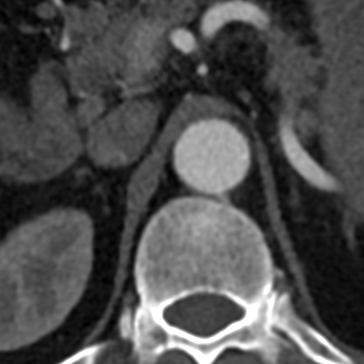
CT angiogram of the aorta, axial slice.
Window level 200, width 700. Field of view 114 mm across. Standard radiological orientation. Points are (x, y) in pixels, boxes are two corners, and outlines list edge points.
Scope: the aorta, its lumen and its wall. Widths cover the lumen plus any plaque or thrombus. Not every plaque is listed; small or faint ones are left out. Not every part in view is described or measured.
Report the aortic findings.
[{"segment": "aorta", "location": "outline (200, 121) (228, 123) (248, 147) (248, 164) (243, 176) (221, 193) (200, 191) (176, 169) (176, 145)", "finding": "not aneurysmal, dissected or narrowed", "size": "diameter about 23 mm", "patent lumen": "near 310 HU"}]